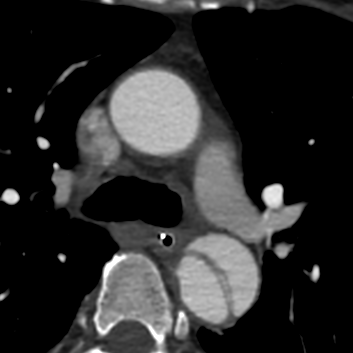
Transverse CT angiography image through the chest.
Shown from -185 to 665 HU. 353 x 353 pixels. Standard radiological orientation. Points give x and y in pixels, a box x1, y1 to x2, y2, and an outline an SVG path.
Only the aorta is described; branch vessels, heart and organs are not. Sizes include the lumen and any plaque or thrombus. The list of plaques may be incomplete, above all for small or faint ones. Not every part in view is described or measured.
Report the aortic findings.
Ascending aorta: outline M143 70H166L180 77L190 87L199 105L197 135L178 152L152 154L138 150L122 138L112 123V94L127 77Z
- finding: not aneurysmal, dissected or narrowed
- contrast-filled lumen: near 430 HU
Descending thoracic aorta: outline M209 234H222L238 241L252 255L256 266L254 299L240 315L233 313L222 322H212L195 315L181 298L177 278V268L188 246Z
- finding: dissection
- true lumen: outline M187 254L219 273L229 287V308L222 322L205 320L184 304L177 268Z, on the right posterior side, about 410 HU
- false lumen: outline M209 234L233 238L252 255L256 266V292L240 315H234L230 308V287L224 277L225 271L214 267V262L205 253L188 248L193 241Z, on the left anterior side, about 390 HU
The ascending aorta is spared here and on the rest of the scan: Stanford type B.